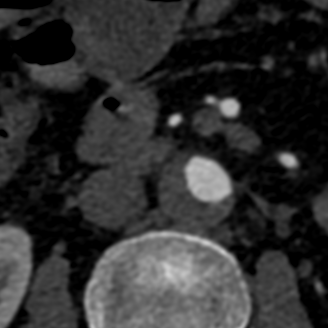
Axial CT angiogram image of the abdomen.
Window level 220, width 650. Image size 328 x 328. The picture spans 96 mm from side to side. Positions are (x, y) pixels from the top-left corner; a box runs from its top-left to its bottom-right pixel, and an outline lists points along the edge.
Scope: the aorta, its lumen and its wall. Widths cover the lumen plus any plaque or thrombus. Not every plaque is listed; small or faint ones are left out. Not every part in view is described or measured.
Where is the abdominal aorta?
(162, 156)-(232, 224).
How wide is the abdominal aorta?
Diameter about 21 mm.
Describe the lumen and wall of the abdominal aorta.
True lumen: outline (195, 156) (216, 163) (228, 177) (230, 192) (218, 201) (204, 201) (187, 186) (185, 166), on the left anterior side. False lumen: (182, 202), on the right posterior side, about 60 HU.
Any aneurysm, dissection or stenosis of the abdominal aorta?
Dissection, with two lumens.